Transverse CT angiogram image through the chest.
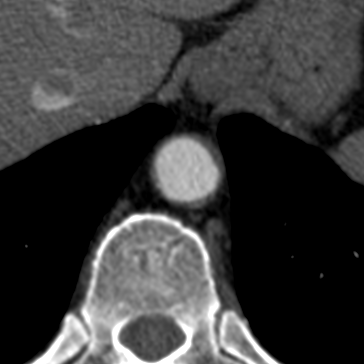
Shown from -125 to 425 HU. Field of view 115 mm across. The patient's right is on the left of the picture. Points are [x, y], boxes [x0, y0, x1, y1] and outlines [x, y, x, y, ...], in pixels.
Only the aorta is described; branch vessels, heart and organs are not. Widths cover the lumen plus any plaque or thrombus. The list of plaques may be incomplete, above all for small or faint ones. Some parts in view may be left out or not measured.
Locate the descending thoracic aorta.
[158, 135, 223, 199].
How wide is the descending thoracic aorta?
22 x 20 mm.
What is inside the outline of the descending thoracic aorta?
Contrast-filled lumen: about 260 HU. Non-calcified plaque or thrombus: outline [193, 135, 206, 137, 217, 148, 223, 158, 222, 170, 192, 140], along the left anterior wall, about 30 HU.
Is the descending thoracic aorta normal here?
No aneurysm, dissection or stenosis.